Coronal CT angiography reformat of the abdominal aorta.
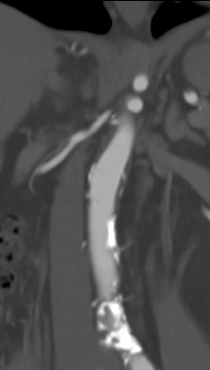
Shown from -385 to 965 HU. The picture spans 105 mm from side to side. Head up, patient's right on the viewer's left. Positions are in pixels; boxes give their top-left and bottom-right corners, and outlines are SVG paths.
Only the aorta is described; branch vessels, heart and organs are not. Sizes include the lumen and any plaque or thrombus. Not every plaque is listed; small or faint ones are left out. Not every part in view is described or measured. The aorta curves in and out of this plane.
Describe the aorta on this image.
Abdominal aorta outline M118 118L131 121L133 139L130 173L122 194L115 196L121 198L114 220L119 257L115 293L135 340L126 343L137 345L121 349L101 342L109 333L97 327L101 296L89 229V165L104 151L101 143L112 129L108 123Z: no aneurysm, dissection or stenosis, greatest width here about 18 mm. Patent lumen: outline M118 118L131 121L133 137L124 175L116 189L113 215L106 223V246L115 249L111 256L116 261L118 278L115 292L106 302L99 293L91 258L89 190L92 167L118 131L119 125L112 122Z. Non-calcified plaque or thrombus: outline M116 125L118 126L117 131L108 145L101 149V143Z; (x=121, y=188); (x=128, y=165). Wall calcification: (x=111, y=236); (x=115, y=255); (x=123, y=333).